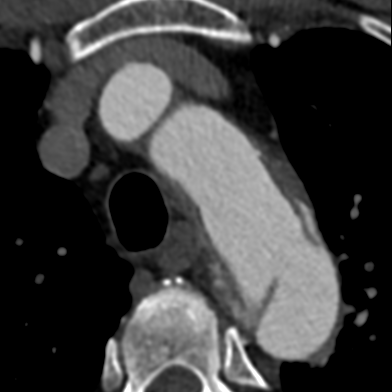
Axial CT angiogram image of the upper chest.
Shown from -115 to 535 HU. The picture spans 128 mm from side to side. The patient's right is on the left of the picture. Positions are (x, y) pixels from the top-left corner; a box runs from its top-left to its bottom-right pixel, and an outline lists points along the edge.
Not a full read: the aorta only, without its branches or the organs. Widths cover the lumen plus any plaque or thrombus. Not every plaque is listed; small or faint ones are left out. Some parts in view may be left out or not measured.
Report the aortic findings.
Aortic arch outline (126, 64) (158, 68) (170, 82) (175, 104) (217, 113) (239, 131) (270, 143) (299, 174) (338, 289) (332, 328) (305, 357) (270, 353) (239, 320) (214, 285) (183, 196) (175, 180) (155, 163) (149, 142) (141, 136) (116, 138) (104, 126) (100, 116) (104, 88): partly dissected, cut lengthwise, about 38 mm wide. True lumen: outline (126, 64) (150, 64) (158, 68) (170, 82) (170, 95) (158, 117) (143, 132) (133, 138) (116, 138) (102, 122) (100, 100) (108, 82); outline (181, 107) (205, 107) (235, 127) (258, 152) (258, 160) (267, 173) (265, 179) (270, 179) (301, 223) (301, 236) (293, 258) (272, 279) (259, 304) (248, 304) (245, 300) (237, 277) (206, 230) (200, 205) (179, 180) (163, 171) (151, 156) (153, 135). False lumen: outline (301, 237) (313, 246) (321, 246) (328, 254) (338, 289) (336, 318) (328, 336) (305, 357) (278, 357) (257, 340) (257, 330) (267, 305) (273, 300) (277, 275) (294, 258), near 310 HU. Non-calcified plaque or thrombus: outline (182, 189) (199, 206) (205, 230) (236, 277) (249, 307) (260, 307) (269, 285) (277, 282) (272, 300) (257, 326) (245, 326) (214, 285) (200, 236) (183, 201); outline (248, 135) (269, 143) (299, 174) (309, 197) (308, 206) (299, 205) (304, 220) (292, 210) (290, 189) (284, 185) (279, 190) (271, 180) (259, 160) (259, 152) (247, 140).